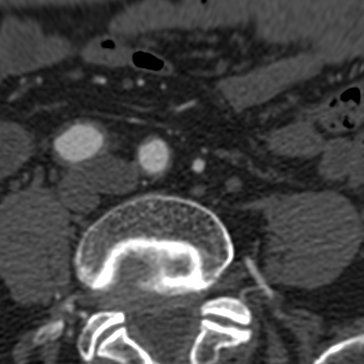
Axial CT angiography image of the lower abdomen.
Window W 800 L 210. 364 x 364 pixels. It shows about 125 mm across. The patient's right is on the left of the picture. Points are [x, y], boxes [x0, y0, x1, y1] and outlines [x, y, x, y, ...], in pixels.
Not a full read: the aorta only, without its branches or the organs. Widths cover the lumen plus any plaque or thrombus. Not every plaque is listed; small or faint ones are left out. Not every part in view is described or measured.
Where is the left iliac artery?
[140, 141, 166, 171].
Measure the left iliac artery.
About 9 mm wide, cut at a slant.
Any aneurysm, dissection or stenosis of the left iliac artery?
Not aneurysmal, dissected or narrowed.
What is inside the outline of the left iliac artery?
Contrast-filled lumen: near 300 HU.